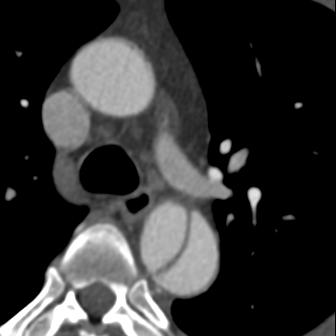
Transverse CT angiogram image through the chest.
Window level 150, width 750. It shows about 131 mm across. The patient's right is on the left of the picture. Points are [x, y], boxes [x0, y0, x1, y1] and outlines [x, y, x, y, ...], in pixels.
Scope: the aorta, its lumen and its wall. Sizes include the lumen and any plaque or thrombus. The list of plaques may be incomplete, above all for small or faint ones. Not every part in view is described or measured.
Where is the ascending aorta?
[72, 41, 152, 114].
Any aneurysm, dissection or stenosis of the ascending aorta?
Single lumen, without aneurysm or stenosis.
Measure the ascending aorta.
Short axis about 27 mm (oblique cut).
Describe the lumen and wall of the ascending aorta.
Contrast-filled lumen: about 290 HU.
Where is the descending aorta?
[141, 205, 216, 293].
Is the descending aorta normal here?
Dissection.
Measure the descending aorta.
Measuring 36 by 28 mm.
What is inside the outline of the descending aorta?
True lumen: outline [162, 205, 181, 206, 185, 210, 185, 234, 178, 252, 152, 271, 151, 265, 141, 255, 141, 239, 150, 215], on the right anterior side. False lumen: [194, 267], along the left posterior wall, about 300 HU.
The ascending aorta is spared here and on the rest of the scan: Stanford type B.